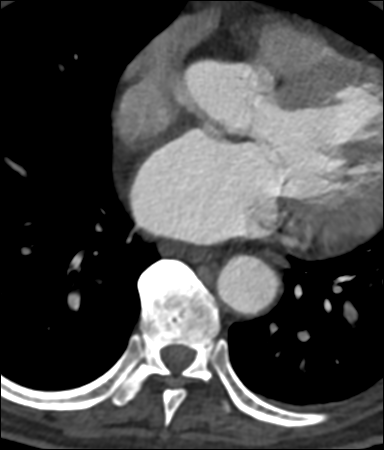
CT angiogram of the chest, axial slice.
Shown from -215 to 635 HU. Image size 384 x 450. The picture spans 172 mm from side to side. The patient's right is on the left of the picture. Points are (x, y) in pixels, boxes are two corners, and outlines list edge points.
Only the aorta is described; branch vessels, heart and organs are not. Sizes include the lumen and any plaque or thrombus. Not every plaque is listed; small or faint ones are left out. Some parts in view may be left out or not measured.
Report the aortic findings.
Descending thoracic aorta outline (237, 257) (253, 257) (260, 260) (276, 277) (275, 294) (256, 312) (237, 311) (219, 296) (219, 275) (224, 267): single lumen, without aneurysm or stenosis, about 26 mm across.